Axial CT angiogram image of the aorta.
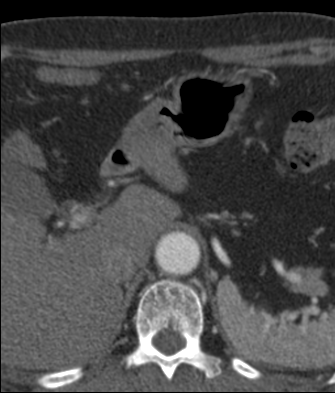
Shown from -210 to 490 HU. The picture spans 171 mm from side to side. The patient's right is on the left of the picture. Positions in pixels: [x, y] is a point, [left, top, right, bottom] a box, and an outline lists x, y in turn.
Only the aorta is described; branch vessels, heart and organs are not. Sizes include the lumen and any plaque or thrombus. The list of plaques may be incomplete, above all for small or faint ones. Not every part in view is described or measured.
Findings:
Aorta outline [172, 232, 187, 234, 198, 246, 198, 260, 186, 273, 169, 273, 157, 261, 157, 245, 164, 236]: not aneurysmal, dissected or narrowed, 22 x 22 mm.
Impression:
No aneurysm, dissection or stenosis here.